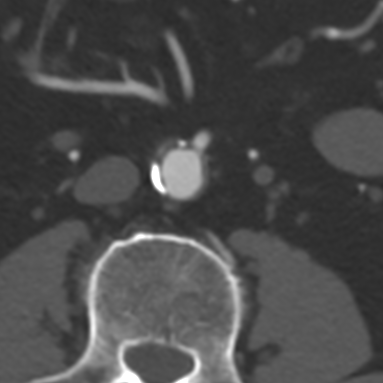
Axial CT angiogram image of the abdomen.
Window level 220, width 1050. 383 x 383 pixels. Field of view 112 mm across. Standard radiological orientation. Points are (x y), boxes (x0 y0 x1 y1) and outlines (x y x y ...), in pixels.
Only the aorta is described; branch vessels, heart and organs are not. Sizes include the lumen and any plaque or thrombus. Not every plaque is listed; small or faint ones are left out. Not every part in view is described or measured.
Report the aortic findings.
Abdominal aorta (148 139 200 195): single lumen, without aneurysm or stenosis, diameter about 16 mm. Lumen: outline (178 149 190 150 200 162 200 183 190 195 166 193 160 172 164 158), near 420 HU. Non-calcified plaque or thrombus: (169 145), on the anterior side, near 50 HU. Wall calcification: (155 177), on the right posterior side.